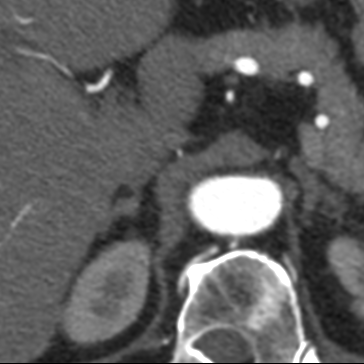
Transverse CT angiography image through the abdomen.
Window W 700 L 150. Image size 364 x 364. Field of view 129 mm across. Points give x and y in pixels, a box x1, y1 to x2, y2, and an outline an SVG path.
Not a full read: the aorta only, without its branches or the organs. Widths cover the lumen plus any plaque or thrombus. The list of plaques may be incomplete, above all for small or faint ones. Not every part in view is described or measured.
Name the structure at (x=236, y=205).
Lumen of the abdominal aorta.
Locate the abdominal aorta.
Outline M225 175L267 177L278 184L280 210L267 227L250 234H221L210 231L192 215V191L208 179Z.
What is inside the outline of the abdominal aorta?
Lumen: near 520 HU.
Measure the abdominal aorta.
About 21 mm wide, cut at a slant.
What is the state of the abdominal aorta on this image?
Single lumen, without aneurysm or stenosis.